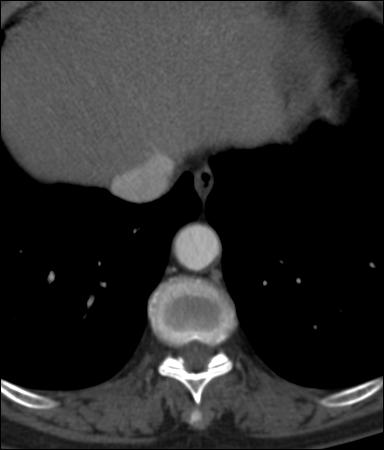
Transverse CT angiography image through the chest.
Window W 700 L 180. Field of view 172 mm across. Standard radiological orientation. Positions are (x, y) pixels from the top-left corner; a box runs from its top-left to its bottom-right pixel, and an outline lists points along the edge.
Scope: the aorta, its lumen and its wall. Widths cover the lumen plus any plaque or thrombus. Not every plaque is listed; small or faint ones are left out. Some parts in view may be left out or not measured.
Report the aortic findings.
[{"segment": "descending aorta", "location": "(176, 225)-(218, 269)", "finding": "no aneurysm, dissection or stenosis", "size": "20 x 19 mm", "contrast-filled lumen": "about 290 HU"}]